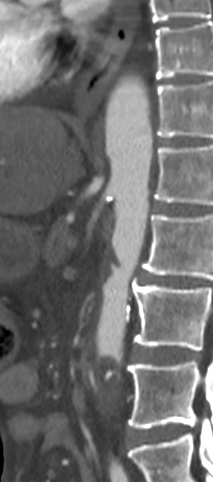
Sagittal CT angiography reformat of the abdominal aorta.
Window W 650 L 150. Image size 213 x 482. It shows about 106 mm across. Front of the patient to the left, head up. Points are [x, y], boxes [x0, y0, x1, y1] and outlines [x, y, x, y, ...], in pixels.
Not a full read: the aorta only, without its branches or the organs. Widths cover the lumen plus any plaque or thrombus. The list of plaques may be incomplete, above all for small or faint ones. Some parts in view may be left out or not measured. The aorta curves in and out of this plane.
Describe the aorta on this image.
[{"segment": "aorta from the diaphragm to the abdominal part", "location": "outline [129, 71, 142, 71, 150, 93, 151, 208, 128, 281, 132, 299, 119, 396, 104, 408, 97, 403, 93, 373, 93, 320, 103, 246, 115, 226, 114, 203, 107, 198, 105, 117, 112, 88]", "finding": "not aneurysmal, dissected or narrowed", "size": "up to about 24 mm wide on this picture", "lumen": "outline [127, 76, 139, 79, 145, 88, 153, 136, 148, 216, 137, 264, 128, 281, 122, 356, 117, 362, 99, 354, 96, 335, 103, 283, 113, 273, 112, 266, 120, 266, 111, 246, 115, 196, 109, 190, 105, 117, 111, 94], about 280 HU", "non-calcified wall material": "outline [96, 297, 102, 300, 102, 304, 97, 330, 94, 332]; outline [107, 242, 110, 243, 119, 265, 110, 266, 112, 273, 102, 283, 102, 294, 98, 295, 97, 273, 100, 271, 101, 260, 104, 256, 103, 246]; outline [96, 354, 110, 356, 123, 365, 121, 373, 116, 369, 107, 370, 104, 373, 106, 380, 114, 376, 120, 382, 119, 396, 107, 408, 97, 403, 97, 381, 93, 373]", "wall calcification": "[109, 198]; [128, 308]"}]